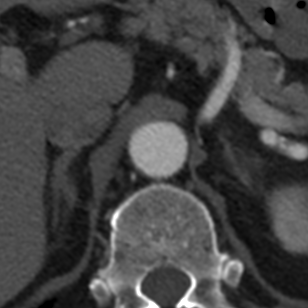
Transverse CT angiogram image through the aorta.
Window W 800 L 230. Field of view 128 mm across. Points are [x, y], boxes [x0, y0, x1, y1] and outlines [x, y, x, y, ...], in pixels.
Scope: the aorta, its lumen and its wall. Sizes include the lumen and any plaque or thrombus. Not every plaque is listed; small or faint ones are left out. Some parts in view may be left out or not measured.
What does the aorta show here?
[{"segment": "aorta", "location": "[132, 124, 184, 174]", "finding": "no aneurysm, dissection or stenosis", "size": "about 22 mm across"}]